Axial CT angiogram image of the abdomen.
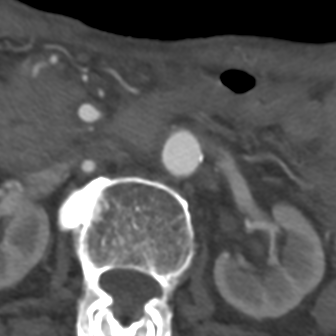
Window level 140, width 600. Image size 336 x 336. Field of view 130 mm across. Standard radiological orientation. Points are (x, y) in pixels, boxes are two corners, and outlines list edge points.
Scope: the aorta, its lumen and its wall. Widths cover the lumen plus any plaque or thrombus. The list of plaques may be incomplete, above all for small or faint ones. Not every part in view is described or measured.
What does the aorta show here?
Abdominal aorta: (163, 133)-(200, 172)
- finding: no aneurysm, dissection or stenosis
- size: about 15 mm across
- wall calcification: (200, 158), on the left side